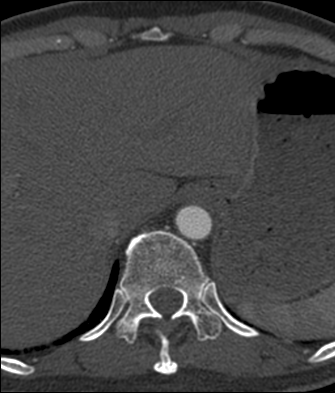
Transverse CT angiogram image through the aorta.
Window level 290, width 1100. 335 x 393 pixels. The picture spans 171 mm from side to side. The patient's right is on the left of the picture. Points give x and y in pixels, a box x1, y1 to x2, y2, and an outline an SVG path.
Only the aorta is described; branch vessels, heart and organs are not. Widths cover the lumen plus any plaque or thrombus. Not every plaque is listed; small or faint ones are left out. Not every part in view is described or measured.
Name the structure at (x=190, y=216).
Lumen of the aorta.
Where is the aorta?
Outline M186 207H198L207 213L210 219V229L202 237L187 236L179 229L177 216Z.
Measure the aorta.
About 17 mm across.
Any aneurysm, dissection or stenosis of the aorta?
Single lumen, without aneurysm or stenosis.
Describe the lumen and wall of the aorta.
Lumen: near 410 HU.